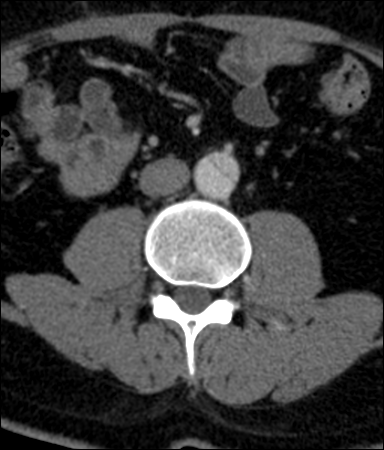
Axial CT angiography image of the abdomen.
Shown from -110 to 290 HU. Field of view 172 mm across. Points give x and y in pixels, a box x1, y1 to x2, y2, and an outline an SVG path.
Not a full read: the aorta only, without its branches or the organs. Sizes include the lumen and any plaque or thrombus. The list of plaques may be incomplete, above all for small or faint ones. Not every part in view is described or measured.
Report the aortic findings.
Abdominal aorta x1=197 y1=153 x2=236 y2=197: dissection, measuring 21 by 18 mm. True lumen: outline M215 153H225L236 164V179L216 164V159L213 158Z, along the left anterior wall. False lumen: outline M202 160L224 179L233 183L225 197H212L198 188L197 169Z, along the right posterior wall, near 160 HU.